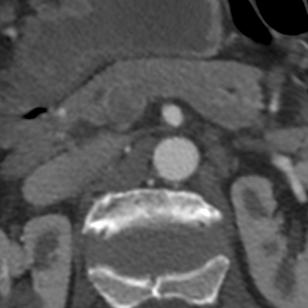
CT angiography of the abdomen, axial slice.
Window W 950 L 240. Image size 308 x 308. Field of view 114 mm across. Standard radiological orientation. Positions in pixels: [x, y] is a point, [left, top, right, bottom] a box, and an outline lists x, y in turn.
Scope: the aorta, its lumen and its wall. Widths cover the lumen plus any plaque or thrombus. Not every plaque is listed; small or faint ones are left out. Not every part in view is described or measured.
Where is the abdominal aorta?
[154, 137, 197, 179].
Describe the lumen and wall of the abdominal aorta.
Patent lumen: about 380 HU.
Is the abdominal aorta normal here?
Normal.
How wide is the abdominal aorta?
Diameter about 16 mm.